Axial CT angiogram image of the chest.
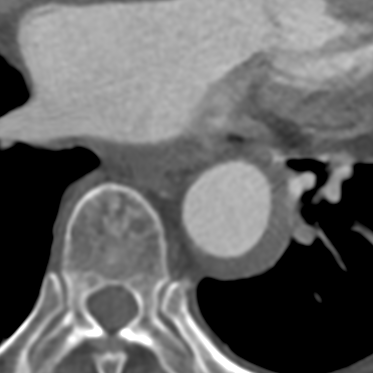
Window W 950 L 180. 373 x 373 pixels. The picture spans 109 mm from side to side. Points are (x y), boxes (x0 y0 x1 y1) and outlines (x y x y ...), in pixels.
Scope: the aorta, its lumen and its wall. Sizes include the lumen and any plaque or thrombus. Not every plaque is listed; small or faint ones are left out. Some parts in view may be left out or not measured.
Findings:
Descending aorta outline (242 158 261 158 284 179 291 206 291 228 282 253 268 267 240 277 218 277 205 272 191 255 184 225 184 200 189 188 208 169): wider than usual, about 34 mm across. Lumen: outline (238 160 254 165 266 177 271 209 266 228 247 251 238 256 217 256 201 249 189 235 184 225 184 200 189 188 208 169), along the right anterior wall. Non-calcified wall material: outline (249 158 261 158 284 179 291 206 291 228 282 253 268 267 240 277 218 277 198 265 189 243 217 257 238 257 260 239 272 209 272 186 254 164 249 164), on the left posterior side.
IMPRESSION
Mild dilatation of the descending aorta. Atherosclerosis, with non-calcified plaque or thrombus.